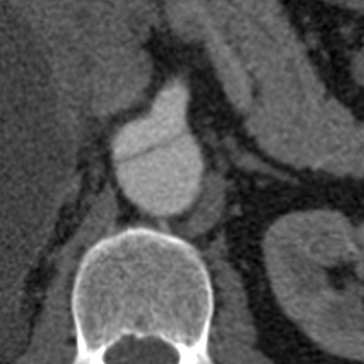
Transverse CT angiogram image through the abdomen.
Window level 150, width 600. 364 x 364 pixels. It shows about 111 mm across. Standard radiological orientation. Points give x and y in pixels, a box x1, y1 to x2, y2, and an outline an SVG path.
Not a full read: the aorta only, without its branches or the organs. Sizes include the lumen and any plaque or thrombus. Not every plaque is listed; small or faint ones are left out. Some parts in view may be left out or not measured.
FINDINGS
Abdominal aorta x1=114 y1=120 x2=199 y2=212: dissection, 30 x 24 mm. True lumen: outline M142 120L154 122L171 138L129 156H115L114 147L128 127Z, on the right anterior side, near 230 HU. False lumen: (x=163, y=179), on the left posterior side, near 210 HU.
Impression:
Dissection of the abdominal aorta.